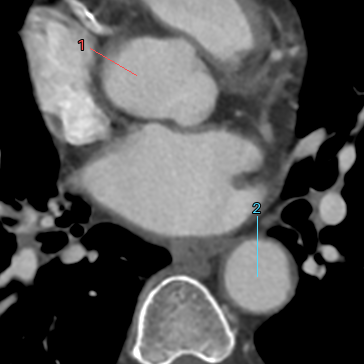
Axial CT angiogram image of the chest.
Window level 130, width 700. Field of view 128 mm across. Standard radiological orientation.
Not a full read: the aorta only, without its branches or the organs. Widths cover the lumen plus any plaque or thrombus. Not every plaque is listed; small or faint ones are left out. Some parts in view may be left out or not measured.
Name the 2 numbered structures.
1. Lumen of the proximal ascending aorta.
2. Lumen of the descending aorta.
No aneurysm, dissection or stenosis here. Atherosclerosis, with non-calcified plaque or thrombus.